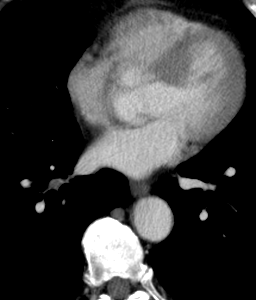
Transverse CT angiogram image through the chest.
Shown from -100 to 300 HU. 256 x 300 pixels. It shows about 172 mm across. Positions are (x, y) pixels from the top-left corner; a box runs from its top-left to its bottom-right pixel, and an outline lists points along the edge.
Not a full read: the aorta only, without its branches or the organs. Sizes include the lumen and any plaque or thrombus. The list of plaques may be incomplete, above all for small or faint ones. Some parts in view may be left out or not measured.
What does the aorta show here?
Descending aorta (131, 197)-(171, 240): no aneurysm, dissection or stenosis, short axis about 27 mm (oblique cut).